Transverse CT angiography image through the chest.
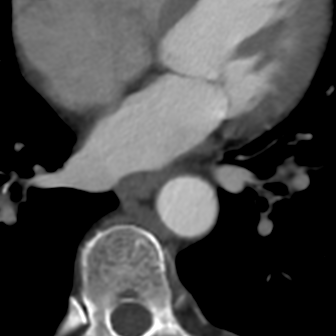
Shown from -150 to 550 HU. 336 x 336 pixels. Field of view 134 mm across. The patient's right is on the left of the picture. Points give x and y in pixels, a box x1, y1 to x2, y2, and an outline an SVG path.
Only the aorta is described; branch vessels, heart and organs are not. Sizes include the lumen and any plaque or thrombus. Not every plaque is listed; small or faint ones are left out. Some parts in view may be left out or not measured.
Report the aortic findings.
Descending aorta outline M179 178L199 180L211 190L213 215L209 224L196 234L174 231L162 219L158 208L163 189Z: no aneurysm, dissection or stenosis, about 23 mm across. Lumen: about 350 HU.